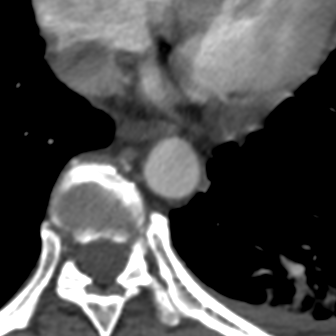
Axial CT angiogram image of the chest.
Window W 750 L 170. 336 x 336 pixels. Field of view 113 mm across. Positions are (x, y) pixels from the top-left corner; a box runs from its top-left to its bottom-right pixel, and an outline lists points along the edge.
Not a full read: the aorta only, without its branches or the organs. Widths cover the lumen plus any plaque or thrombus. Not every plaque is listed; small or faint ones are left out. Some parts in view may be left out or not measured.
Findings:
Descending thoracic aorta outline (164, 143) (174, 143) (194, 161) (194, 182) (182, 194) (164, 194) (148, 180) (148, 163): normal, about 17 mm across. Patent lumen: near 250 HU.
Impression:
Normal aorta here.